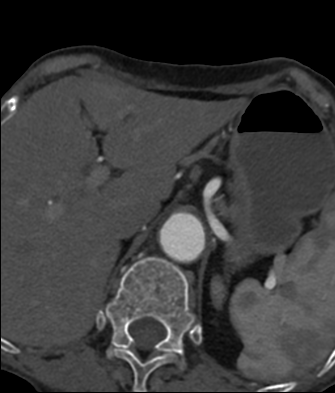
Transverse CT angiogram image through the aorta.
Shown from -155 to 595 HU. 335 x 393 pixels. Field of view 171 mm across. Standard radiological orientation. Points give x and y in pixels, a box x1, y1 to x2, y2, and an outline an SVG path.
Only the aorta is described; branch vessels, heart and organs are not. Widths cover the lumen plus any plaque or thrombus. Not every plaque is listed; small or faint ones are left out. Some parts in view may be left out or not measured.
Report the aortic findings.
Aorta x1=157 y1=210 x2=210 y2=262: mild dilatation, diameter about 27 mm. Patent lumen: outline M177 214L193 216L202 228V248L192 258L180 260L172 256L165 250L161 242V229L173 215Z, about 340 HU. Non-calcified wall material: (x=207, y=233), along the left wall.